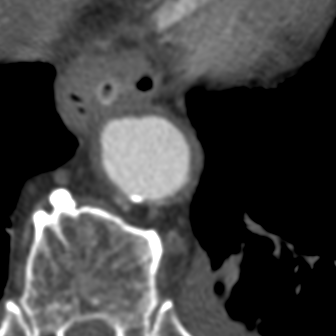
Axial CT angiography image of the aorta.
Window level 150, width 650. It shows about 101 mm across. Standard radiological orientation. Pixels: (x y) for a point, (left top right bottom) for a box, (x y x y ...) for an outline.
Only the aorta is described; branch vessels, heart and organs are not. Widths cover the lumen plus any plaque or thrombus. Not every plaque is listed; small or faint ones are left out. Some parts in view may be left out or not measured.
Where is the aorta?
(96 107 199 208).
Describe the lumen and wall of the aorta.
Lumen: outline (144 115 168 120 188 145 188 181 161 203 148 201 143 192 125 196 107 176 100 156 103 151 100 132 110 120). Non-calcified plaque or thrombus: outline (130 107 168 111 197 138 197 180 172 206 162 203 189 181 189 144 164 117 117 115), along the left anterior wall, near 50 HU. Calcified plaque: (136 198), along the posterior wall.
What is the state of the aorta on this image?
Mildly dilated; no dissection or stenosis.
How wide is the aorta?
33 x 30 mm.